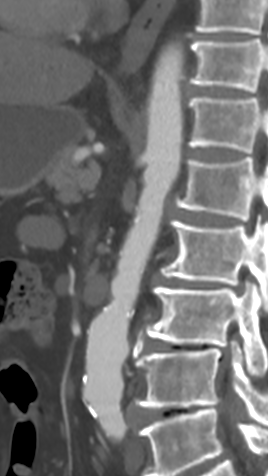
CT angiogram of the abdomen, sagittal view.
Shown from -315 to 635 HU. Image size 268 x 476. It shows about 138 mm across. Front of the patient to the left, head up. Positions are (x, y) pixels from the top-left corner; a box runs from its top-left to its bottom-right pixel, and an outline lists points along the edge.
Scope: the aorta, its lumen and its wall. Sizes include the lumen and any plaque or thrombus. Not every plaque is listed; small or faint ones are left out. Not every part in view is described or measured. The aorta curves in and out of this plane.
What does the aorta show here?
Aorta from the diaphragm to the abdominal part: outline (168, 45) (183, 48) (181, 161) (166, 195) (158, 236) (128, 324) (129, 348) (119, 402) (127, 429) (103, 430) (83, 405) (87, 403) (81, 386) (85, 332) (111, 299) (119, 251) (136, 215) (145, 169) (139, 155) (146, 143) (146, 108) (155, 67)
- finding: not aneurysmal, dissected or narrowed
- size: up to about 22 mm wide on this picture
- wall calcification: (85, 378); (93, 413)